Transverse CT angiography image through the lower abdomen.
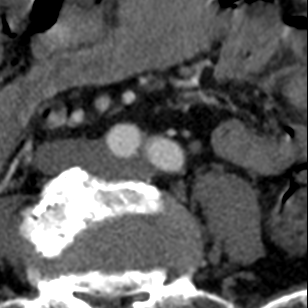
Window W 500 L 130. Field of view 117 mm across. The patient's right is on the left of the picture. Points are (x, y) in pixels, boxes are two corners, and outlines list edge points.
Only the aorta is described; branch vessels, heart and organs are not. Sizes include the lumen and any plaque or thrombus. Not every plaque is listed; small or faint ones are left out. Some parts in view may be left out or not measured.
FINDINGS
Right iliac artery (109, 126)-(138, 154): single lumen, without aneurysm or stenosis, diameter about 12 mm. Contrast-filled lumen: near 220 HU.
Left iliac artery (150, 140)-(180, 168): single lumen, without aneurysm or stenosis, about 10 mm wide, cut at a slant.
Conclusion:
No aneurysm, dissection or stenosis here.